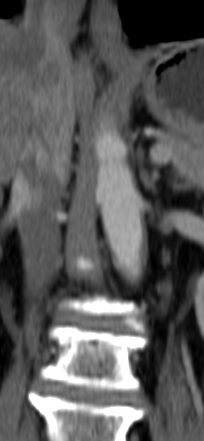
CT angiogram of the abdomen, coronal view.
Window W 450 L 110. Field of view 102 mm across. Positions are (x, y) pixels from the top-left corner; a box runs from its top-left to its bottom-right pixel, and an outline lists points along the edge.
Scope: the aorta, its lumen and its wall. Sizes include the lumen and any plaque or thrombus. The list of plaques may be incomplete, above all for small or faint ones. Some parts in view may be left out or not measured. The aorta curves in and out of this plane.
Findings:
Abdominal aorta (96, 131)-(142, 275): no aneurysm, dissection or stenosis, only partly in this plane.
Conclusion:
No aneurysm, dissection or stenosis here.